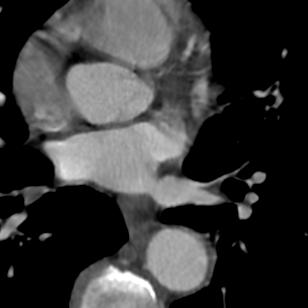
CT angiogram of the chest, axial slice.
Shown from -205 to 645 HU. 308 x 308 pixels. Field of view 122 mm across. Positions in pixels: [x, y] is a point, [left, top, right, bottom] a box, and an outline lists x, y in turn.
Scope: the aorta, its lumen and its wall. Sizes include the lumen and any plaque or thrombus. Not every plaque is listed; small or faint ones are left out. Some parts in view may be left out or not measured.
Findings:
Proximal ascending aorta [67, 64, 151, 122]: normal, about 23 mm wide, cut at a slant. Patent lumen: near 320 HU.
Descending thoracic aorta [149, 230, 205, 290]: normal, 26 x 22 mm. Patent lumen: near 340 HU.
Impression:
Normal aorta here.